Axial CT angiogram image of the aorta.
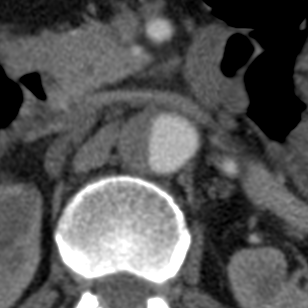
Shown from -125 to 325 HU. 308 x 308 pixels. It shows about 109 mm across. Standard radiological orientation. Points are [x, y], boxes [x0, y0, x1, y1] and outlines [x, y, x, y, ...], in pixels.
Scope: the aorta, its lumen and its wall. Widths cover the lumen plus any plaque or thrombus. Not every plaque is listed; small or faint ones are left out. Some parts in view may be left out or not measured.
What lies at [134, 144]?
False lumen of the aorta.
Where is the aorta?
[119, 114, 195, 176].
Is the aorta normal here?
Dissection.
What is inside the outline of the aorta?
True lumen: [173, 138], on the left side. False lumen: outline [141, 114, 157, 116, 152, 122, 148, 143, 148, 164, 155, 172, 153, 176, 133, 172, 119, 154, 119, 136, 123, 128], along the right wall, near 50 HU.
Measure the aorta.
Measuring 28 by 22 mm.